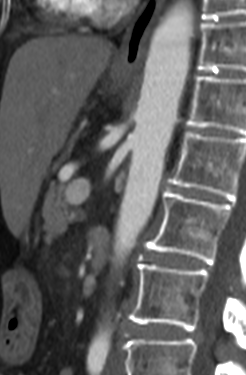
Sagittal CT angiogram reformat of the abdominal aorta.
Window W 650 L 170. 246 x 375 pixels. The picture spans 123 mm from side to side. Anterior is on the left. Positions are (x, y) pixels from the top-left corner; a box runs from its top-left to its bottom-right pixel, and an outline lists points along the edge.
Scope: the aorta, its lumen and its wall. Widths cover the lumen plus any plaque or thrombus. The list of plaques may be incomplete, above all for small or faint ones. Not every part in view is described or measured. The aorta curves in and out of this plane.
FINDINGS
Aorta from the descending thoracic part to the abdominal part outline (177, 4) (184, 4) (191, 14) (186, 76) (178, 99) (175, 121) (163, 155) (158, 190) (151, 211) (128, 251) (117, 253) (115, 249) (116, 232) (132, 161) (132, 152) (128, 148) (129, 140) (136, 126) (135, 112) (144, 81) (145, 63) (153, 35): no aneurysm, dissection or stenosis, greatest width here about 21 mm.
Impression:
No aneurysm, dissection or stenosis here.